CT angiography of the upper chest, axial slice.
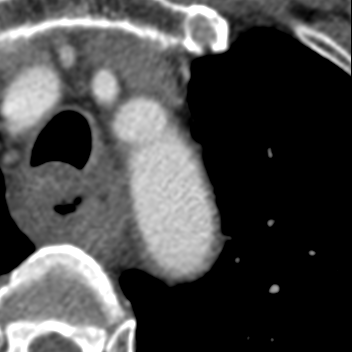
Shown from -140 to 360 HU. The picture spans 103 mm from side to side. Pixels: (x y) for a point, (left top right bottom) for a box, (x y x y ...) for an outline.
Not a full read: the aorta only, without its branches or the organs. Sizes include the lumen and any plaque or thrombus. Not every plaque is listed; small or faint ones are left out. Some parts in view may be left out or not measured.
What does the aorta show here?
Aortic arch: (129 120 211 271)
- finding: no aneurysm, dissection or stenosis
- size: seen along its length, about 21 mm in width